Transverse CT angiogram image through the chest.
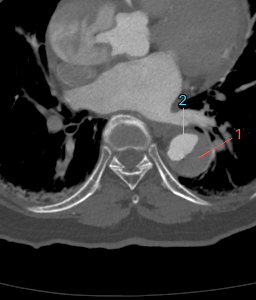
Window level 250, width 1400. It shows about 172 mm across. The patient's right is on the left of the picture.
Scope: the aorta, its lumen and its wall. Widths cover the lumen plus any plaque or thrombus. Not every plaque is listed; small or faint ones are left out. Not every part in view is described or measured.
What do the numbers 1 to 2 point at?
1. False lumen of the descending thoracic aorta.
2. True lumen of the descending thoracic aorta.
Dissection of the descending thoracic aorta.